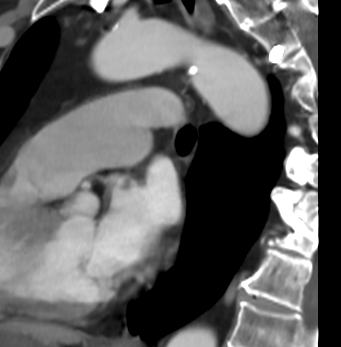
CT angiography, oblique sagittal view along the aortic arch.
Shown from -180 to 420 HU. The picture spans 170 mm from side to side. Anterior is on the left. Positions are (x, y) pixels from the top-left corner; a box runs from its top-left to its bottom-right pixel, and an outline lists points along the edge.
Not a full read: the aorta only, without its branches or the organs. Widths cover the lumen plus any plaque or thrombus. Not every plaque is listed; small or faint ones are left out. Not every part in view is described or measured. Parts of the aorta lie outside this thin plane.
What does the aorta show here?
Aorta from the arch to the descending thoracic part outline (134, 17) (170, 22) (200, 40) (243, 55) (265, 85) (267, 109) (262, 126) (251, 134) (242, 134) (228, 126) (197, 91) (189, 78) (189, 67) (184, 63) (125, 81) (110, 81) (95, 71) (92, 53) (104, 33) (113, 25): no aneurysm, dissection or stenosis, up to about 29 mm wide on this picture. Calcified plaque: (193, 70).
Aorta (167, 327)-(215, 346): single lumen, without aneurysm or stenosis, cut off-center by this plane.